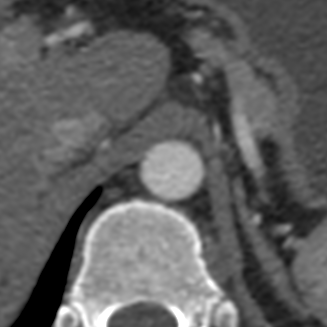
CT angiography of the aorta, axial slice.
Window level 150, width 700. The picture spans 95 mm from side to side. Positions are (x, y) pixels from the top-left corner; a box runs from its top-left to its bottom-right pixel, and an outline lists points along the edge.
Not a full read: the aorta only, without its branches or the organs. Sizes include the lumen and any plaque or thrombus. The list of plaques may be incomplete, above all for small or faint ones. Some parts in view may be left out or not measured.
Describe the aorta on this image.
Aorta outline (165, 142) (189, 146) (201, 161) (199, 183) (180, 198) (163, 198) (142, 179) (147, 153): normal, 18 x 17 mm.